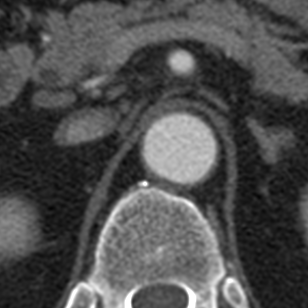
Transverse CT angiography image through the abdomen.
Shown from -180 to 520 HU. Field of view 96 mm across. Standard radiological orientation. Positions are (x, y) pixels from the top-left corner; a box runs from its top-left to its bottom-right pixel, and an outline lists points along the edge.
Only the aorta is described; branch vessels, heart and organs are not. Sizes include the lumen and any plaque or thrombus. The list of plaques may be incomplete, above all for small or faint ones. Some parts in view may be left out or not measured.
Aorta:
Abdominal aorta outline (175, 113) (196, 115) (216, 135) (216, 166) (197, 185) (166, 185) (146, 165) (144, 144) (148, 131) (159, 120): no aneurysm, dissection or stenosis, 24 x 23 mm. Patent lumen: near 320 HU.
Conclusion:
No aneurysm, dissection or stenosis here.